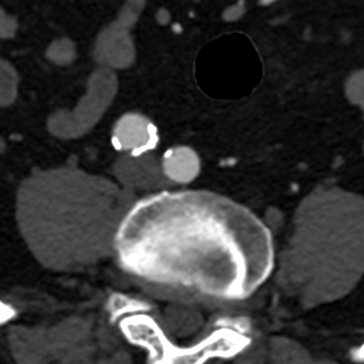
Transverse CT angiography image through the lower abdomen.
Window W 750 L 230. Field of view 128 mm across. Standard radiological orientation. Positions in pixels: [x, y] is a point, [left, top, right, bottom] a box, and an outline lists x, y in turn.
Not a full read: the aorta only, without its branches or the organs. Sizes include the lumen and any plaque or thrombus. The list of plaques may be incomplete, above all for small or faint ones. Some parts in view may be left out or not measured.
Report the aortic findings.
Left iliac artery: [181, 164]
- finding: no dissection or stenosis seen